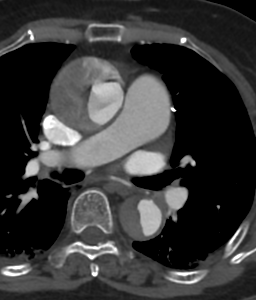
Transverse CT angiography image through the chest.
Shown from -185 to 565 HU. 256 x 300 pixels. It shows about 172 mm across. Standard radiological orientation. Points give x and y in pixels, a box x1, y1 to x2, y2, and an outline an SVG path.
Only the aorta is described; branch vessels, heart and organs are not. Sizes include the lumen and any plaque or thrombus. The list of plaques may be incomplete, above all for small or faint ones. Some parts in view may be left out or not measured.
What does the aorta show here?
[{"segment": "descending thoracic aorta", "location": "x1=121 y1=198 x2=161 y2=238", "finding": "dissection", "size": "diameter about 28 mm", "true lumen": "outline M143 199L150 200L154 203L161 213V220L158 228L149 235H144L140 223L138 204Z, on the left side, near 350 HU", "false lumen": "(x=130, y=219), along the right wall, near 80 HU"}]